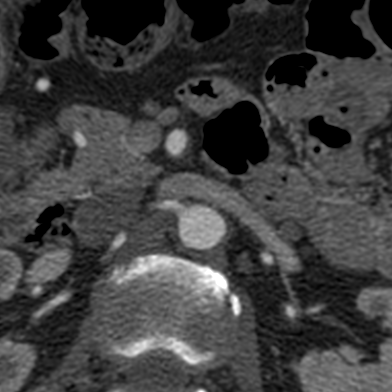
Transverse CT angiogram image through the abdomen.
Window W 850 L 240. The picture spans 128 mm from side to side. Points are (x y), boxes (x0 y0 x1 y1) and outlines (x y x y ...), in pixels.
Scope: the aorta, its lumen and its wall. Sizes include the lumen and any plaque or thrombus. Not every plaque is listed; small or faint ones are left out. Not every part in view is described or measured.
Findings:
Abdominal aorta (177 204 223 248): no aneurysm, dissection or stenosis, about 15 mm across. Lumen: about 350 HU.
IMPRESSION
No aneurysm, dissection or stenosis here.